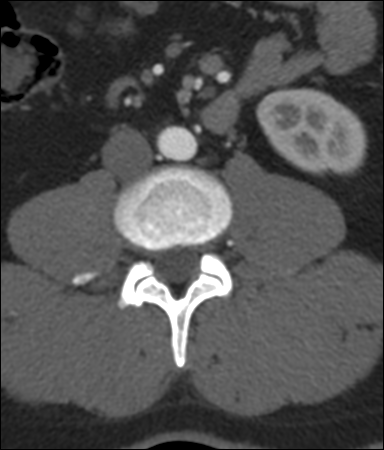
CT angiogram of the abdomen, axial slice.
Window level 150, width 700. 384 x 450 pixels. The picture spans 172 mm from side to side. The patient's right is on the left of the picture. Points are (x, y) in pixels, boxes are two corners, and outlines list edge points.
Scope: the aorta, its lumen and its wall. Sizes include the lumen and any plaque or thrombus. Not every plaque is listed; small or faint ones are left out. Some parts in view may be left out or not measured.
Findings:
Abdominal aorta outline (167, 129) (185, 129) (192, 136) (194, 152) (188, 158) (173, 158) (161, 151) (159, 140): normal, measuring 17 by 13 mm. Lumen: near 320 HU.
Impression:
Normal aorta here.